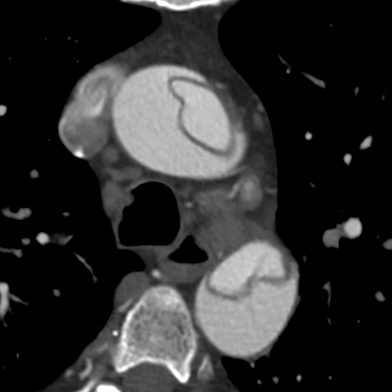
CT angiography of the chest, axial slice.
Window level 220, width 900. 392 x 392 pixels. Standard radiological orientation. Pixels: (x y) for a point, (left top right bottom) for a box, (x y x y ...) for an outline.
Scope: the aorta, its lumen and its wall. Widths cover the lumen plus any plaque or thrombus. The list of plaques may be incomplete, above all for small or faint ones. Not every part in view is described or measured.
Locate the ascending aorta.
(113 65 244 179).
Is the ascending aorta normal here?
Dissection, with two lumens.
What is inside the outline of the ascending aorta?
True lumen: outline (188 82 209 90 222 105 231 135 226 149 210 147 184 128 181 114 188 101 183 97), on the left side; outline (236 133 242 135 240 158 232 172 216 176 218 158 234 153), on the left posterior side. False lumen: (147 118), on the right side, near 420 HU.
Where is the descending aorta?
(195 239 297 357).
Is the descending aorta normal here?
Dissection.
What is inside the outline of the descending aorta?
True lumen: outline (258 239 281 253 282 270 278 273 257 271 247 283 241 277 240 286 223 286 211 277 210 273 228 255), along the anterior wall. False lumen: outline (281 271 285 272 284 280 296 273 297 281 295 302 277 336 265 348 247 357 220 350 196 321 195 295 200 283 205 281 208 285 213 279 223 287 242 287 249 285 256 275 263 280 264 274), on the posterior side, near 370 HU.
The ascending aorta is involved: Stanford type A.